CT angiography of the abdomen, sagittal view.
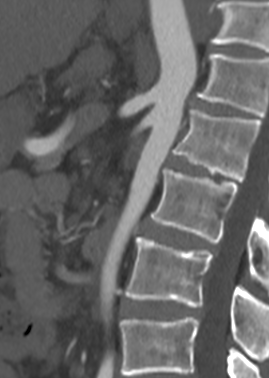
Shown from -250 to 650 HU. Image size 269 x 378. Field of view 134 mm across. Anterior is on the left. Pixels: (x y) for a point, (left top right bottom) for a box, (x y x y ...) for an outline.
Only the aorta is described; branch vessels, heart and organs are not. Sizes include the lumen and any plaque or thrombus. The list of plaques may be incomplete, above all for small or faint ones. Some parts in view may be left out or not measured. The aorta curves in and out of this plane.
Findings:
Aorta from the descending thoracic part to the abdominal part outline (151 0 181 0 194 53 194 76 182 100 176 133 118 253 113 289 104 292 108 255 154 128 144 123 156 104 147 101 147 93 157 85 162 73): unremarkable, greatest width here about 17 mm.
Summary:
Normal aorta here.